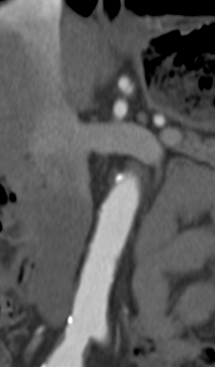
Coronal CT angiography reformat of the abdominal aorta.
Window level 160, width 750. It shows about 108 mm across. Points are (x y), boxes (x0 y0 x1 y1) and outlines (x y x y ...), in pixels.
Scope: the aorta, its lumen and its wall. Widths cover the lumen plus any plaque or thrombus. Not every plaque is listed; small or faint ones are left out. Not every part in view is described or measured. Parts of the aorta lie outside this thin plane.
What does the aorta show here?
Abdominal aorta outline (118 174 135 176 138 203 125 242 115 262 113 280 106 294 103 317 105 333 102 338 62 338 61 335 66 333 67 319 75 308 82 274 98 227 100 205 114 187): single lumen, without aneurysm or stenosis, greatest width here about 16 mm. Calcified plaque: (70 320); (119 177).